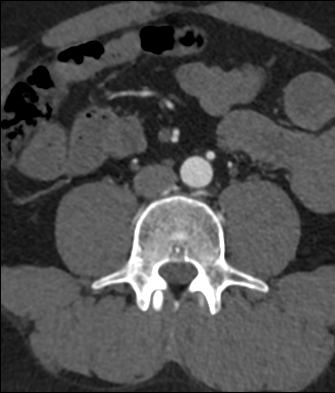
CT angiogram of the abdomen, axial slice.
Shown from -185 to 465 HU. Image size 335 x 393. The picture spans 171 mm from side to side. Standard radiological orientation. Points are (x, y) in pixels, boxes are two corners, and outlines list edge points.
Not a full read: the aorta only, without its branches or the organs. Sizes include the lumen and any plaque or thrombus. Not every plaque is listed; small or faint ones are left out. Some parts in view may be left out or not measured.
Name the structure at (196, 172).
Patent lumen of the abdominal aorta.
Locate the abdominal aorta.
Outline (192, 157) (198, 157) (209, 164) (211, 176) (205, 185) (190, 185) (182, 178) (182, 165).
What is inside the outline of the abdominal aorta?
Patent lumen: about 290 HU.
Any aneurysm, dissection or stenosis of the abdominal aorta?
Single lumen, without aneurysm or stenosis.
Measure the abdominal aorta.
About 15 mm across.